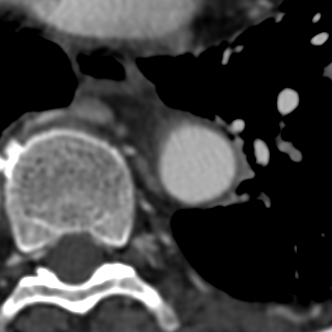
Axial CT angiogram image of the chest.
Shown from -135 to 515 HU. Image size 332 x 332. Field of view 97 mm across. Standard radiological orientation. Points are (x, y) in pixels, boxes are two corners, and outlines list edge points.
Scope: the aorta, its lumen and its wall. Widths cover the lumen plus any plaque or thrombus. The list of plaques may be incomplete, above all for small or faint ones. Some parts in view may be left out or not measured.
Aorta:
Descending aorta (162, 129)-(232, 201): single lumen, without aneurysm or stenosis, measuring 21 by 21 mm.
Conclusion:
No aneurysm, dissection or stenosis here.